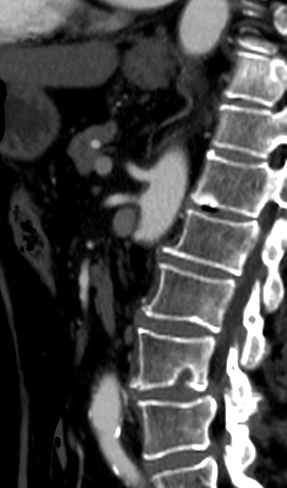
CT angiogram of the abdomen, sagittal view.
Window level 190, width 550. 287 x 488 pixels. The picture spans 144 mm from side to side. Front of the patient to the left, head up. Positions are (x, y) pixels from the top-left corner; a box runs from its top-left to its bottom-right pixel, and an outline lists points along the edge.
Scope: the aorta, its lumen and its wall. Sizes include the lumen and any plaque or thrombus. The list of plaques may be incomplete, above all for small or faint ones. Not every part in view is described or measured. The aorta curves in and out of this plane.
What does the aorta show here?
Descending aorta: outline (191, 0) (225, 0) (226, 3) (226, 19) (223, 27) (212, 45) (202, 52) (188, 51) (181, 38) (181, 24)
- finding: not aneurysmal, dissected or narrowed
- size: up to about 20 mm wide on this picture
Abdominal aorta: outline (170, 153) (179, 153) (182, 156) (186, 176) (183, 194) (170, 224) (157, 237) (152, 239) (139, 237) (137, 233) (142, 219) (140, 200) (151, 186) (149, 180) (143, 175) (156, 168) (160, 161)
- finding: not aneurysmal, dissected or narrowed
- size: up to about 18 mm wide on this picture
Abdominal aorta: outline (106, 377) (112, 378) (118, 391) (118, 417) (123, 418) (119, 434) (101, 434) (89, 422) (92, 416) (91, 396) (99, 390)
- finding: single lumen, without aneurysm or stenosis
- size: greatest width here about 14 mm
- wall calcification: (118, 432)